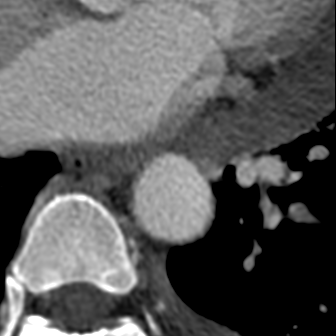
Transverse CT angiogram image through the chest.
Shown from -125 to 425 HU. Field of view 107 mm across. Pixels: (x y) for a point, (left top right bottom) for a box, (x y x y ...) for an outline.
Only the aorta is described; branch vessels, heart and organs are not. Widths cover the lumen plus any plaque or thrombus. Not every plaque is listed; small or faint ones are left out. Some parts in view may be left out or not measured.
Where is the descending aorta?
(136 155 211 240).
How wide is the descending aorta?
Diameter about 26 mm.
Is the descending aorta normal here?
Not aneurysmal, dissected or narrowed.
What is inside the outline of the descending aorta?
Patent lumen: about 230 HU.